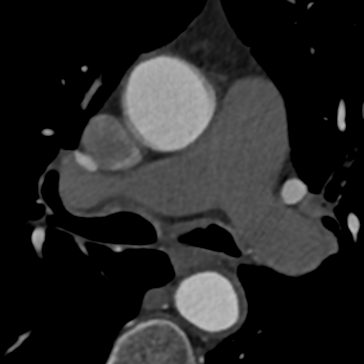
Axial CT angiography image of the chest.
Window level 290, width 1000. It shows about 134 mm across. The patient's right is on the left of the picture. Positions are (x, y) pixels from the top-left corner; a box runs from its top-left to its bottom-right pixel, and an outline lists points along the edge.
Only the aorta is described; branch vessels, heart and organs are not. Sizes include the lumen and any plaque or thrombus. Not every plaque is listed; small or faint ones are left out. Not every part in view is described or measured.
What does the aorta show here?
[{"segment": "proximal ascending aorta", "location": "(123, 55)-(215, 151)", "finding": "slightly wide (borderline), with no dissection or stenosis", "size": "measuring 36 by 34 mm"},
{"segment": "descending aorta", "location": "(174, 271)-(244, 331)", "finding": "not aneurysmal, dissected or narrowed", "size": "measuring 26 by 22 mm"}]